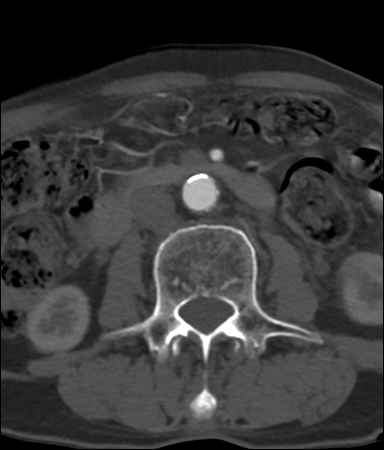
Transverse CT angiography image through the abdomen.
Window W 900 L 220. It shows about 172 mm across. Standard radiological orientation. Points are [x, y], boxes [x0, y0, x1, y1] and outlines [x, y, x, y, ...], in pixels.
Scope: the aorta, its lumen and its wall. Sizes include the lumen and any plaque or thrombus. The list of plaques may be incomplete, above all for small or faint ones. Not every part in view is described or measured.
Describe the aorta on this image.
Abdominal aorta outline [196, 173, 205, 173, 207, 180, 216, 189, 216, 197, 206, 209, 190, 207, 185, 200, 185, 184, 188, 178]: not aneurysmal, dissected or narrowed, measuring 17 by 14 mm. Wall calcification: [193, 178], on the anterior side.